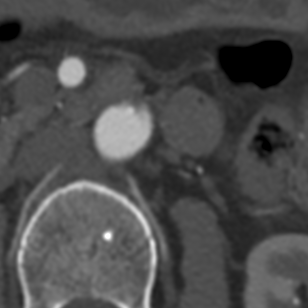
Transverse CT angiogram image through the abdomen.
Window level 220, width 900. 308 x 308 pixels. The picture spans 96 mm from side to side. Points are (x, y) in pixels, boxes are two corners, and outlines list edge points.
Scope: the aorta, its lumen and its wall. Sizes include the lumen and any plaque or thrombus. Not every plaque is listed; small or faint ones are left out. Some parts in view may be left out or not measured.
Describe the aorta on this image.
Abdominal aorta (98, 107)-(148, 155): single lumen, without aneurysm or stenosis, diameter about 16 mm.